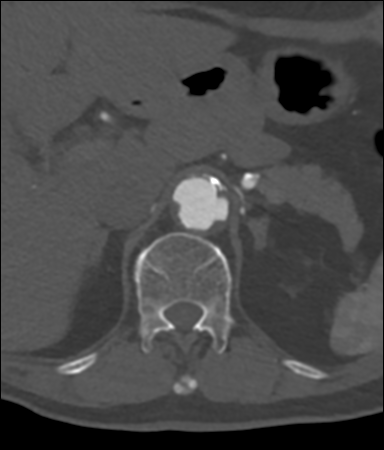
Axial CT angiogram image of the aorta.
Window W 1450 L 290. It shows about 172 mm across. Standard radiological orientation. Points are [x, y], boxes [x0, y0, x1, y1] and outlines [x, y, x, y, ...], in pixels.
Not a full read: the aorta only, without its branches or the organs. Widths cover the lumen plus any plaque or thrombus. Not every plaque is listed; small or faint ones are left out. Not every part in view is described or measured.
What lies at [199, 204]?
Contrast-filled lumen of the aorta.
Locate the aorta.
[173, 171, 228, 230].
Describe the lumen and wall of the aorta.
Contrast-filled lumen: outline [189, 179, 205, 179, 209, 186, 216, 188, 216, 196, 227, 201, 227, 215, 224, 219, 215, 219, 208, 228, 186, 227, 186, 219, 180, 215, 181, 205, 174, 200, 173, 195, 177, 186, 183, 180], about 600 HU. Non-calcified wall material: [176, 208], on the right side; [216, 225], on the left posterior side; [221, 194], on the left anterior side. Calcified plaque: [214, 181], on the left anterior side.
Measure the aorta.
Measuring 27 by 25 mm.
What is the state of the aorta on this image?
Single lumen, without aneurysm or stenosis.